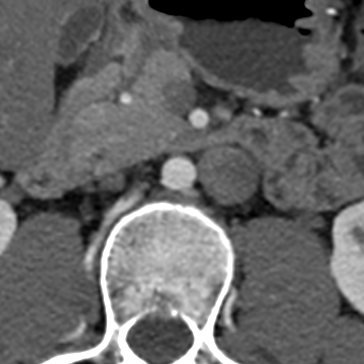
CT angiography of the abdomen, axial slice.
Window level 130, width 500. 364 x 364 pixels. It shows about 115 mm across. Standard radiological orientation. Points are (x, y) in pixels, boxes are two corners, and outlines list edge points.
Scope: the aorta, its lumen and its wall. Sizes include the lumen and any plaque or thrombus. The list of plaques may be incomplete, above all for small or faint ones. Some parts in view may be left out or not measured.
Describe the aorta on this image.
Abdominal aorta (165, 159)-(193, 187): not aneurysmal, dissected or narrowed, measuring 10 by 9 mm.